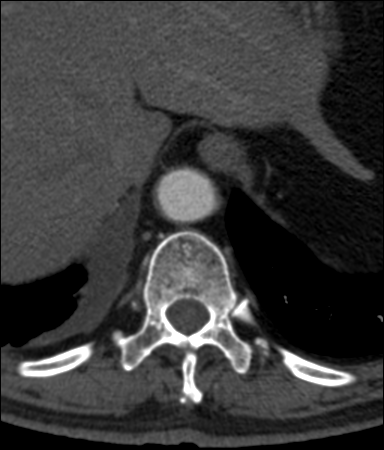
Transverse CT angiogram image through the aorta.
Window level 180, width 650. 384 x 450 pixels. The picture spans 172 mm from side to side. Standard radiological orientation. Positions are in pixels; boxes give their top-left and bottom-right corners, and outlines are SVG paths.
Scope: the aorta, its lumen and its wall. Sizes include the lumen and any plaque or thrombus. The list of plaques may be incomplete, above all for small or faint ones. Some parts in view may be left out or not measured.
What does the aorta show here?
Aorta: outline M177 170L195 171L210 183L215 206L201 218L191 221L172 219L162 209L158 199V187L167 174Z
- finding: not aneurysmal, dissected or narrowed
- size: about 25 mm across